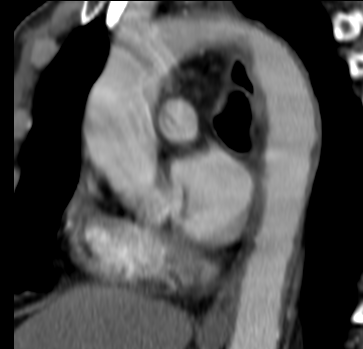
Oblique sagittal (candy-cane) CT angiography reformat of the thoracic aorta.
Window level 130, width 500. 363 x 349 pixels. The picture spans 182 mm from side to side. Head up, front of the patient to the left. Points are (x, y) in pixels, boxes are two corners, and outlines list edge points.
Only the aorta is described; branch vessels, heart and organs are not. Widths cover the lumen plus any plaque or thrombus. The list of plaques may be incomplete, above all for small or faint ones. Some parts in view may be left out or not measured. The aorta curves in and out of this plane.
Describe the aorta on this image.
Aorta from the ascending part to the diaphragm (82, 15)-(321, 348): single lumen, without aneurysm or stenosis, up to about 32 mm wide on this picture. Non-calcified wall material: outline (262, 199) (265, 200) (265, 205) (261, 227) (254, 238) (256, 249) (246, 262) (246, 271) (241, 278) (240, 268) (246, 261) (245, 257) (250, 249) (252, 230) (259, 219) (258, 210); outline (297, 229) (300, 230) (297, 240) (300, 250) (297, 252) (295, 258) (297, 262) (290, 275) (291, 286) (285, 293) (287, 296) (284, 302) (285, 310) (281, 311) (280, 298) (285, 281) (286, 264) (292, 253) (292, 240); outline (307, 84) (313, 90) (313, 97) (318, 105) (319, 121) (317, 124) (321, 126) (318, 145) (320, 151) (308, 194) (305, 193) (305, 188) (311, 166) (310, 152) (316, 139) (316, 132) (312, 98).